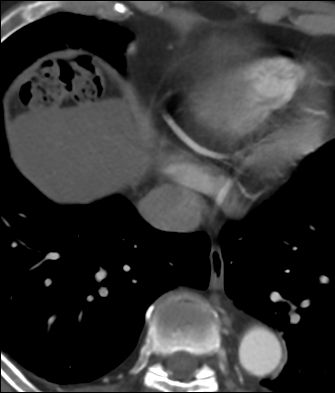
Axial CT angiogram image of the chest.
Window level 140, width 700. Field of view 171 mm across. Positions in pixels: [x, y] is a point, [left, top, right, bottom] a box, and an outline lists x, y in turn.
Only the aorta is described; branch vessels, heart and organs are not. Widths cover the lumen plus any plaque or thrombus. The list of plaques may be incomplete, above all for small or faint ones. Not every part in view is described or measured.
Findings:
Descending thoracic aorta outline [255, 329, 267, 331, 275, 338, 279, 346, 277, 364, 263, 374, 251, 372, 241, 363, 240, 359, 242, 340]: single lumen, without aneurysm or stenosis, about 22 mm across.
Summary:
No aneurysm, dissection or stenosis here.